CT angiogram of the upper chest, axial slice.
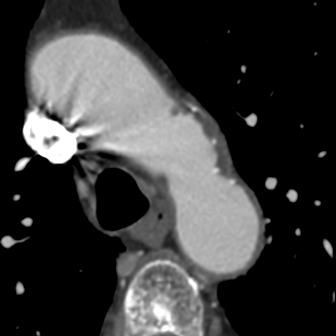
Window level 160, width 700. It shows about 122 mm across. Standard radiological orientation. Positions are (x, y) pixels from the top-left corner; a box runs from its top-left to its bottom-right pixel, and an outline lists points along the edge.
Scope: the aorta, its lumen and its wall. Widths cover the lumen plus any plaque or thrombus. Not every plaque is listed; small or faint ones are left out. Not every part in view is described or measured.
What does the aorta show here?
Aortic arch: outline (79, 31) (105, 33) (140, 51) (178, 99) (195, 105) (197, 120) (225, 149) (232, 173) (254, 198) (263, 226) (260, 252) (241, 273) (213, 278) (191, 269) (172, 239) (171, 205) (147, 175) (125, 157) (75, 138) (60, 114) (31, 94) (27, 83) (31, 53) (50, 36)
- finding: mild dilatation
- size: cut lengthwise, about 38 mm wide
- non-calcified wall material: outline (129, 45) (160, 71) (173, 92) (171, 97) (128, 50); outline (148, 171) (163, 174) (168, 179) (169, 199) (150, 182) (146, 174); outline (217, 144) (225, 149) (232, 166) (232, 171) (224, 176) (215, 164) (214, 148)